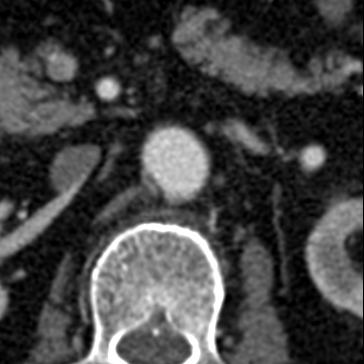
Axial CT angiogram image of the abdomen.
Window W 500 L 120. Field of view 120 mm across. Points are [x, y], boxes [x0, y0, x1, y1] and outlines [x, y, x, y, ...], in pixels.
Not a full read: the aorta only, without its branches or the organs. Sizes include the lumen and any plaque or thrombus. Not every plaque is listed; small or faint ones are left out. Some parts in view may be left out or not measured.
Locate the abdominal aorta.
[143, 129, 207, 197].
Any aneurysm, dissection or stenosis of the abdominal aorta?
No aneurysm, dissection or stenosis.
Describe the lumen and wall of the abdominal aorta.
Lumen: about 250 HU.
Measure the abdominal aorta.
Measuring 24 by 20 mm.